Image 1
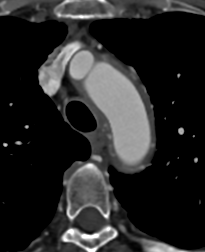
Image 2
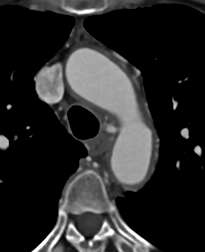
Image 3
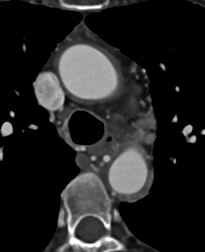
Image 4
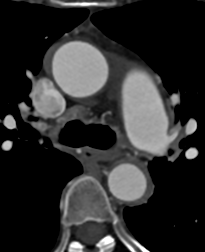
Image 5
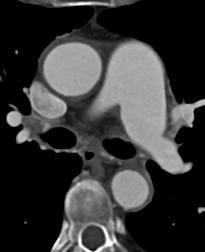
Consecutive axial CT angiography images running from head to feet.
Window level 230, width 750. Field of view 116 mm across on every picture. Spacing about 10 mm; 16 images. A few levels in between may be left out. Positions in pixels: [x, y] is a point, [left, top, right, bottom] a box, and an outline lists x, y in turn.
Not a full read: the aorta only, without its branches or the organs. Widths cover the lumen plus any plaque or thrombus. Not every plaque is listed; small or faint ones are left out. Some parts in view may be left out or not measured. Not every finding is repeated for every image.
Image 5. Ascending aorta [43, 43, 101, 95]: not aneurysmal, dissected or narrowed, measuring 33 by 30 mm. Descending aorta [112, 171, 147, 206]: single lumen, without aneurysm or stenosis, about 21 mm across.
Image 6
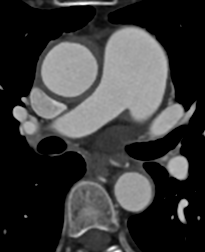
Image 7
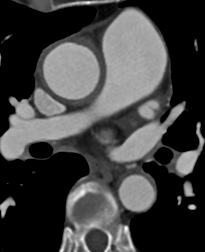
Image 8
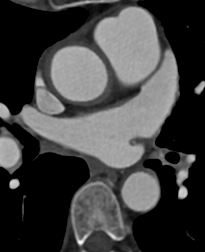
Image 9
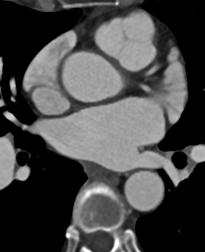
Image 8. Proximal ascending aorta [52, 47, 107, 101]: not aneurysmal, dissected or narrowed, about 31 mm across. Descending aorta [123, 173, 158, 210]: not aneurysmal, dissected or narrowed, diameter about 21 mm.
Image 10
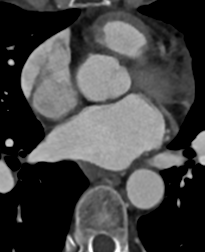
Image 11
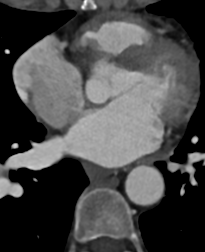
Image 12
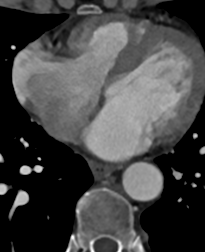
Image 11. Descending aorta [127, 167, 162, 203]: not aneurysmal, dissected or narrowed, about 21 mm across.
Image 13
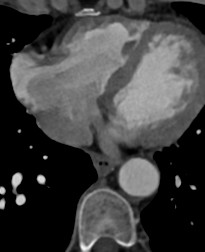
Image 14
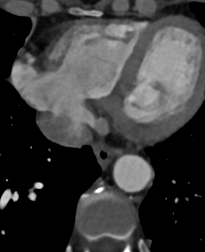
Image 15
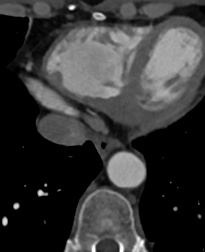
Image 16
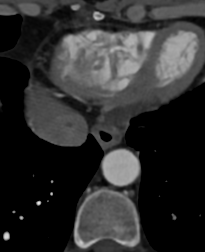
Image 15. Descending aorta [109, 153, 143, 186]: not aneurysmal, dissected or narrowed, diameter about 20 mm.
IMPRESSION
No aneurysm, dissection or stenosis on these images. Atherosclerosis, with non-calcified plaque or thrombus.